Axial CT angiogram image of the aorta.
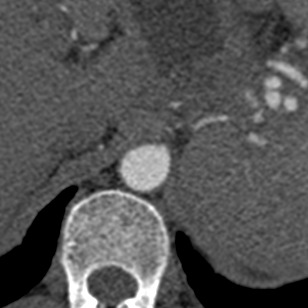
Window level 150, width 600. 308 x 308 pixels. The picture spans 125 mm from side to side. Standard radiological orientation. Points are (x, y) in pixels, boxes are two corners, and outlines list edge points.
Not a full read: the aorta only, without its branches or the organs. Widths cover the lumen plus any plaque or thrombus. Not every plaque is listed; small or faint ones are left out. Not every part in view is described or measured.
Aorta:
Aorta (120, 144)-(169, 191): single lumen, without aneurysm or stenosis, diameter about 20 mm.
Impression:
No aneurysm, dissection or stenosis here.